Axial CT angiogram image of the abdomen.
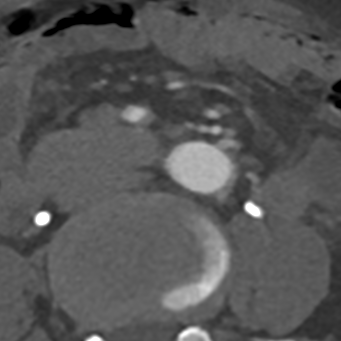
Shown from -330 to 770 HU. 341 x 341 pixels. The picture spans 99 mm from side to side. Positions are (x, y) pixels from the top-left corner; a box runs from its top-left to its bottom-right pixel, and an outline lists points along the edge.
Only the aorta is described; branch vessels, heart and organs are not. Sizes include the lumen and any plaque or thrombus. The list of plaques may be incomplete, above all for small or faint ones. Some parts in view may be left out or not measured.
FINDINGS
Abdominal aorta (169, 142)-(230, 192): not aneurysmal, dissected or narrowed, about 15 mm wide, cut at a slant.
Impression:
No aneurysm, dissection or stenosis here.